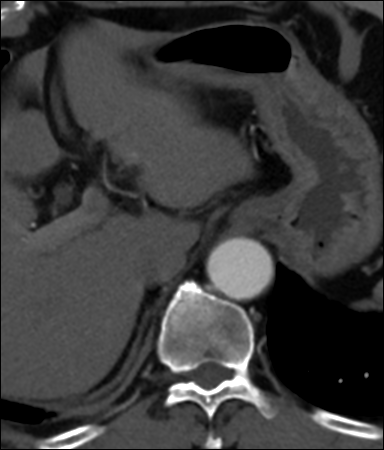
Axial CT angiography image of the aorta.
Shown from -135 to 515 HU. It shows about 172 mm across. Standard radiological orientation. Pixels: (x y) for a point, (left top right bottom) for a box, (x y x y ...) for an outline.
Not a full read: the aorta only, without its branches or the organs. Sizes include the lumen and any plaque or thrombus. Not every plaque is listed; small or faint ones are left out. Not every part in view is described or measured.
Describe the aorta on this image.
Aorta (210 240 270 296): single lumen, without aneurysm or stenosis, measuring 27 by 26 mm.